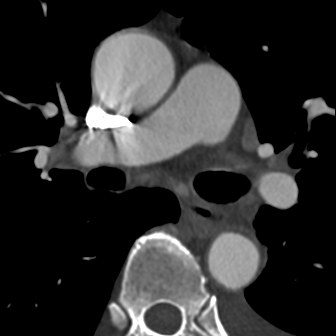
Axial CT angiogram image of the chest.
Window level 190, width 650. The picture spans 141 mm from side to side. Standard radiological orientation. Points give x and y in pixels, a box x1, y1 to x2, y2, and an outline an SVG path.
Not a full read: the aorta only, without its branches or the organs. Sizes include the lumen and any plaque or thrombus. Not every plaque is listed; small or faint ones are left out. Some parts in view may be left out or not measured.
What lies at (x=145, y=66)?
Patent lumen of the proximal ascending aorta.
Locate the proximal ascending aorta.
(x=145, y=66).
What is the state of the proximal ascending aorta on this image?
No dissection or stenosis seen.
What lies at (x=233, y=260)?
Patent lumen of the descending aorta.
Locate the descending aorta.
Outline M232 228L245 229L253 234L265 254L263 267L258 275L238 288H226L219 283L211 275L208 265L211 242L222 231Z.
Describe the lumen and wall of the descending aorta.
Patent lumen: about 280 HU. Non-calcified plaque or thrombus: (x=254, y=240), along the left anterior wall, near 40 HU.
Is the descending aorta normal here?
Single lumen, without aneurysm or stenosis.
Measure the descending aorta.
About 25 mm across.